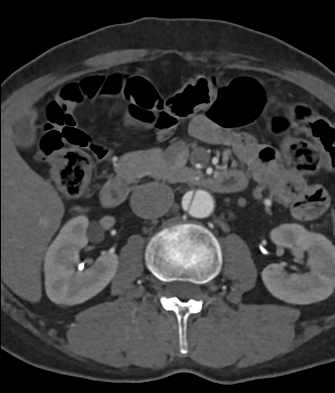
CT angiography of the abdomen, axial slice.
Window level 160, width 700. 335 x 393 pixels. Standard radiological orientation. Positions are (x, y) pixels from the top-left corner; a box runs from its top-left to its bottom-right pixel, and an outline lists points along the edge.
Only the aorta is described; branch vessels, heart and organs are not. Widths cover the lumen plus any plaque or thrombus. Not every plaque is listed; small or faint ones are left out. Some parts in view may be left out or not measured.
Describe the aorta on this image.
Abdominal aorta (182, 189)-(214, 218): dissected, with a true and a false lumen. True lumen: (187, 200), on the right side. False lumen: outline (198, 189) (207, 191) (213, 197) (214, 201) (213, 211) (202, 218) (189, 214) (194, 191), near 310 HU.